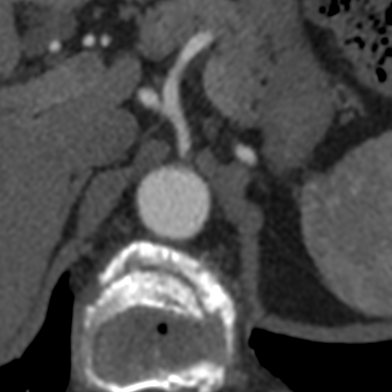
CT angiogram of the aorta, axial slice.
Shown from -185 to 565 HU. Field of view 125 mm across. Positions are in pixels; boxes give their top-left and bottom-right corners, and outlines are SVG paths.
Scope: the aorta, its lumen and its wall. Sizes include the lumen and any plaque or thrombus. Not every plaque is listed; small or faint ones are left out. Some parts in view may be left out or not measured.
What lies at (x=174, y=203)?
Patent lumen of the aorta.
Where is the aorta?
Outline M162 169L194 174L204 184L206 213L200 225L187 236L162 234L144 221L140 206L142 183Z.
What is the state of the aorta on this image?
Not aneurysmal, dissected or narrowed.
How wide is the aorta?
Diameter about 22 mm.
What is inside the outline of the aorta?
Patent lumen: about 290 HU.